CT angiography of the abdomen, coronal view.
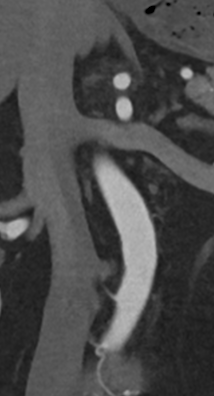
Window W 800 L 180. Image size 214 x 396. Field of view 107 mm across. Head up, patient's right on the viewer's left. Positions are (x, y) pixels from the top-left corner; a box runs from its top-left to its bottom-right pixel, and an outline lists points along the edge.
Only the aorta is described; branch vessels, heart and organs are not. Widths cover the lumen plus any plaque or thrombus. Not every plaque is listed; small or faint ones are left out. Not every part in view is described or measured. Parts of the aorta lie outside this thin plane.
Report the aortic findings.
Abdominal aorta: outline (101, 164) (111, 164) (142, 200) (151, 224) (155, 250) (154, 268) (150, 276) (147, 296) (125, 337) (113, 347) (104, 346) (119, 310) (119, 301) (116, 297) (123, 285) (127, 265) (120, 229) (97, 176) (97, 168)
- finding: no aneurysm, dissection or stenosis
- size: greatest width here about 16 mm